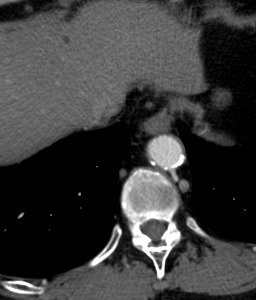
Transverse CT angiogram image through the chest.
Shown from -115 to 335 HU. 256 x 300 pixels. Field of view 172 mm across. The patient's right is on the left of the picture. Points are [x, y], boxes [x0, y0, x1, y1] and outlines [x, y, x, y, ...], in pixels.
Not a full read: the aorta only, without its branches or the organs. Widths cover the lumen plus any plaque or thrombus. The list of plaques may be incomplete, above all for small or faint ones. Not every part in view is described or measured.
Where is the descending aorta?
[147, 136, 184, 169].
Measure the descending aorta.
About 24 mm across.
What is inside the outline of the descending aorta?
Patent lumen: outline [160, 136, 171, 137, 178, 143, 181, 149, 180, 152, 176, 153, 174, 162, 166, 166, 161, 166, 155, 162, 149, 152, 149, 145, 151, 142], near 220 HU. Wall calcification: [153, 163], along the right posterior wall; [180, 161], along the left posterior wall.
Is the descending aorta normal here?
No aneurysm, dissection or stenosis.